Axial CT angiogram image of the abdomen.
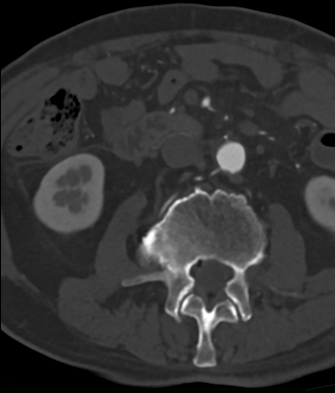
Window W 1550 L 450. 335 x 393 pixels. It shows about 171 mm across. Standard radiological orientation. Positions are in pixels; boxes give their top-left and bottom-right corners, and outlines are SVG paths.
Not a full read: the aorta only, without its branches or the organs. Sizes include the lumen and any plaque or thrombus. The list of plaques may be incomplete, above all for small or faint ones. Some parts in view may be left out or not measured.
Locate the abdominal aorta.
Outline M223 138L236 140L244 148V163L236 172L226 171L214 159L215 145Z.
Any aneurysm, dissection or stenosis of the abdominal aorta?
Not aneurysmal, dissected or narrowed.
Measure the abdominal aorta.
Measuring 18 by 16 mm.
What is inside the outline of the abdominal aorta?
Patent lumen: near 690 HU.